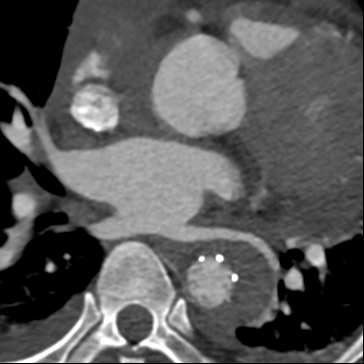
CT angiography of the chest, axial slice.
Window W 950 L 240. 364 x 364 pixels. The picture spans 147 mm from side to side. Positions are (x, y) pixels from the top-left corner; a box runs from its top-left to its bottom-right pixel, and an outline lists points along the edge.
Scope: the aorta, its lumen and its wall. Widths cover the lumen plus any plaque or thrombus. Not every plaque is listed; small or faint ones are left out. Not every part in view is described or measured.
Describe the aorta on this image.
[{"segment": "proximal ascending aorta", "location": "(151, 35)-(245, 135)", "finding": "wider than usual", "size": "41 x 38 mm", "contrast-filled lumen": "near 370 HU"},
{"segment": "descending aorta", "location": "(186, 244)-(270, 318)", "finding": "dissection", "size": "measuring 34 by 30 mm", "true lumen": "(209, 285), along the right wall", "non-calcified wall material": "(253, 287), along the left wall, about 70 HU"}]